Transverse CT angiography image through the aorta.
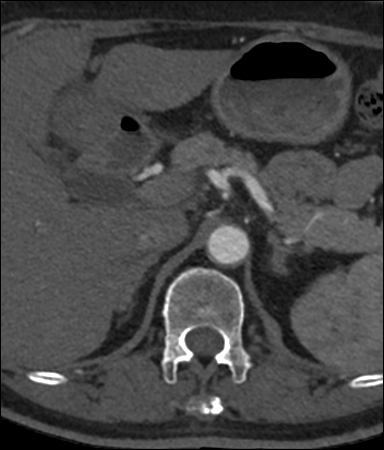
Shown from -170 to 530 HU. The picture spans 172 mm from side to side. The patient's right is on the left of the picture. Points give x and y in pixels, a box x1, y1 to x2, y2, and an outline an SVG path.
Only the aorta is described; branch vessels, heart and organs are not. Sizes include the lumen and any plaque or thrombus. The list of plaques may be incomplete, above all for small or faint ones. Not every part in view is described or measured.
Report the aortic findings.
Aorta: outline M223 227H232L246 238L245 254L237 260L220 261L210 251V237Z
- finding: not aneurysmal, dissected or narrowed
- size: diameter about 16 mm